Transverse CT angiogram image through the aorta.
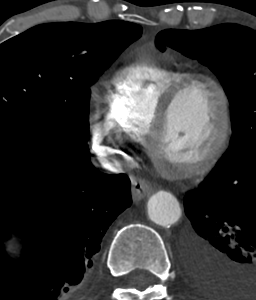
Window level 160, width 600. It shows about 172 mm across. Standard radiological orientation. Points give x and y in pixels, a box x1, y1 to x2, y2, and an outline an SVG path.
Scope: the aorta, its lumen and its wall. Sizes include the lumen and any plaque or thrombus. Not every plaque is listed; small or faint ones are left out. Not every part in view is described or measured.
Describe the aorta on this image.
Aorta: x1=143 y1=189 x2=181 y2=228
- finding: no aneurysm, dissection or stenosis
- size: diameter about 26 mm
- contrast-filled lumen: (x=163, y=208), about 290 HU